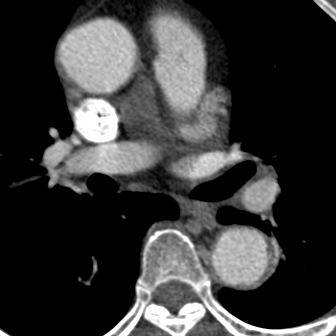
Transverse CT angiography image through the chest.
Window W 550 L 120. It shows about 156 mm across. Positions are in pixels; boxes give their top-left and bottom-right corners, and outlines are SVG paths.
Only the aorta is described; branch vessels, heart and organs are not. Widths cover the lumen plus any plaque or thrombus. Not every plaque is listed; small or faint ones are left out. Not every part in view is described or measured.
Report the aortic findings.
Proximal ascending aorta outline M96 20H112L118 23L128 32L134 43L131 71L128 77L113 90H86L66 71L60 59V45L66 36L74 29Z: no aneurysm, dissection or stenosis, about 34 mm across.
Descending aorta outline M229 229H253L261 232L271 242L274 261L270 273L256 285L240 286L227 283L211 265V246Z: not aneurysmal, dissected or narrowed, 30 x 27 mm. Non-calcified plaque or thrombus: (x=269, y=247), on the left side; (x=271, y=260), on the left side.